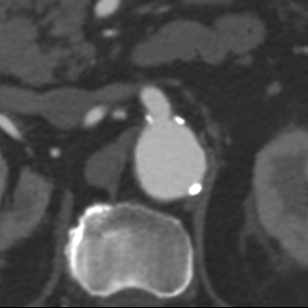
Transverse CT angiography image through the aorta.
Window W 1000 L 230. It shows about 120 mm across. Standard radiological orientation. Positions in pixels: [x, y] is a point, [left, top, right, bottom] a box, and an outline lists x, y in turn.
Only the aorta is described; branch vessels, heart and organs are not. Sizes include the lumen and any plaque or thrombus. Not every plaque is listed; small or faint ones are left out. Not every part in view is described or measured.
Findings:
Aorta [134, 118, 205, 198]: mildly dilated, measuring 32 by 27 mm. Calcified plaque: [149, 119], along the right anterior wall; [180, 121], along the left anterior wall.
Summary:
Mild dilatation of the aorta. Atherosclerosis, with calcified plaque.